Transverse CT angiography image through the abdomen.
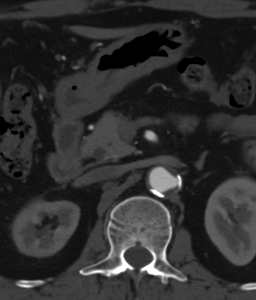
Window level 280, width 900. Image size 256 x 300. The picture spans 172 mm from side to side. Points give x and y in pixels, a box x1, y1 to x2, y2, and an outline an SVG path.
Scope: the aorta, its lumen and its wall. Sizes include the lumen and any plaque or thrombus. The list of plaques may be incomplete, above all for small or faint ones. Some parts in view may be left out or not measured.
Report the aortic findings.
Abdominal aorta x1=146 y1=166 x2=182 y2=195: single lumen, without aneurysm or stenosis, about 19 mm wide, cut at a slant. Lumen: outline M158 166L163 167L173 176H176L178 179V186L165 191L157 185L151 187L149 183V173L153 168Z, about 410 HU. Non-calcified plaque or thrombus: (x=170, y=170), on the left anterior side; (x=170, y=192), on the left posterior side. Calcified plaque: (x=179, y=178), on the left side.